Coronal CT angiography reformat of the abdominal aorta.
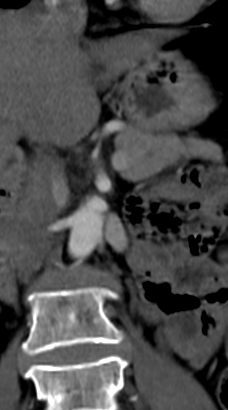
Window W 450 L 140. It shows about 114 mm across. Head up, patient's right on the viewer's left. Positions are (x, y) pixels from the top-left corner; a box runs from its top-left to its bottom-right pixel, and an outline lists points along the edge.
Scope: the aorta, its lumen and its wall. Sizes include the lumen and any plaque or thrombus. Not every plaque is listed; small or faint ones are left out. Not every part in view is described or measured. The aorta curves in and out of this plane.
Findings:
Abdominal aorta outline (90, 200) (95, 200) (99, 207) (101, 231) (91, 249) (81, 257) (77, 257) (70, 250) (74, 228) (72, 221) (75, 213) (84, 208): not aneurysmal, dissected or narrowed, up to about 14 mm wide on this picture.
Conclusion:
No aneurysm, dissection or stenosis here.